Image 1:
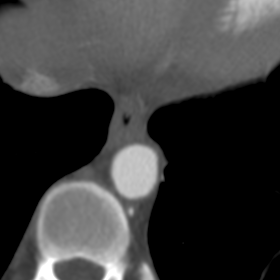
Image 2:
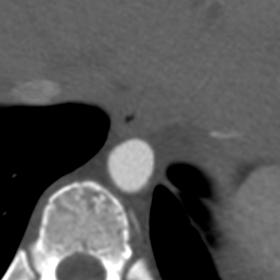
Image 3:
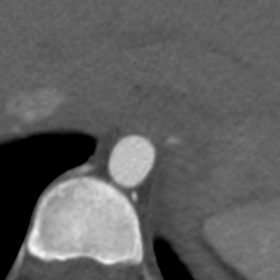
Consecutive axial CT angiogram images running from head to feet.
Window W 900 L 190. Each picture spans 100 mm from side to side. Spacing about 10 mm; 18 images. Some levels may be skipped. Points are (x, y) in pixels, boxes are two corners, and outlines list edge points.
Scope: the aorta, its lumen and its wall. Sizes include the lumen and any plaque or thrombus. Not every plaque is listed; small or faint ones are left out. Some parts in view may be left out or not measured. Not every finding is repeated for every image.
Image 3. Aorta outline (126, 136) (141, 136) (153, 148) (151, 167) (134, 186) (119, 184) (109, 171) (111, 153): unremarkable, short axis about 15 mm (oblique cut).
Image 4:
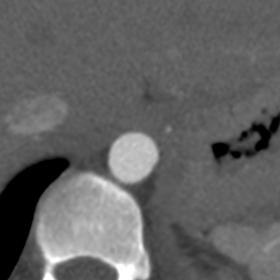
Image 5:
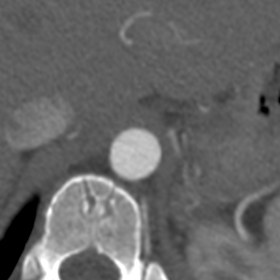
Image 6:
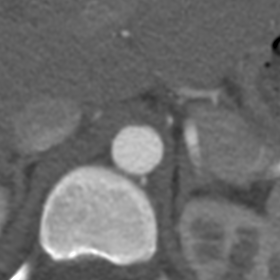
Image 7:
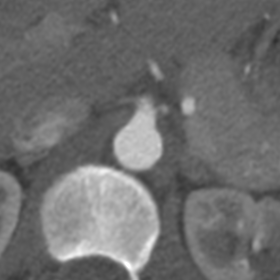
Image 7. Aorta outline (137, 110) (145, 110) (155, 116) (155, 129) (161, 137) (161, 155) (145, 169) (128, 169) (115, 154) (115, 136): unremarkable, about 16 mm wide, cut at a slant.
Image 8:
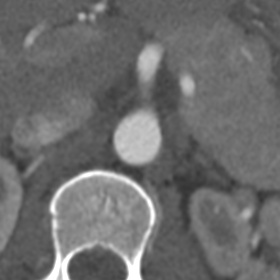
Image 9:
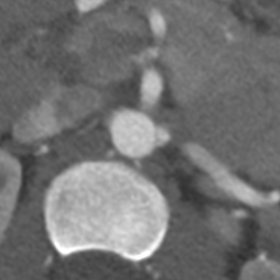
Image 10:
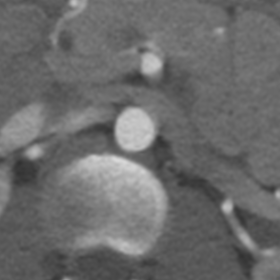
Image 8. Abdominal aorta outline (139, 110) (149, 110) (155, 116) (161, 144) (157, 154) (148, 162) (130, 163) (115, 148) (115, 131) (125, 117): unremarkable, measuring 20 by 17 mm.
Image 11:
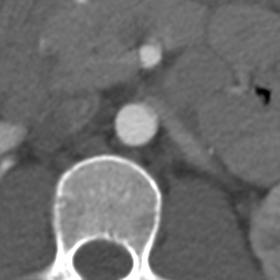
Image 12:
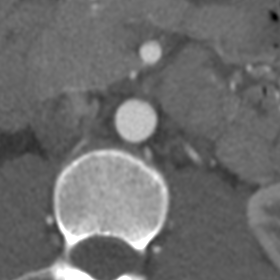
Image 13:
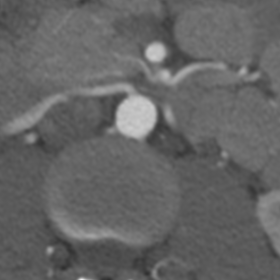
Image 11. Abdominal aorta outline (127, 104) (147, 104) (157, 114) (153, 135) (137, 145) (125, 143) (117, 133) (118, 113): unremarkable, about 15 mm across.
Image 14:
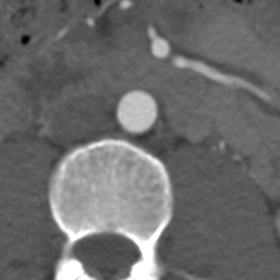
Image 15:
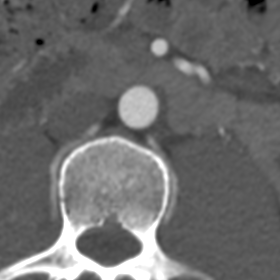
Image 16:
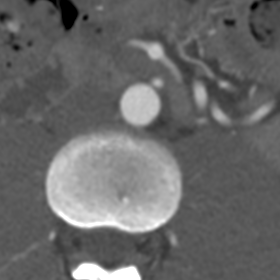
Image 14. Abdominal aorta outline (130, 91) (143, 91) (155, 103) (155, 118) (145, 130) (127, 130) (118, 119) (118, 103): unremarkable, about 14 mm across.
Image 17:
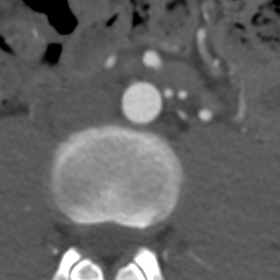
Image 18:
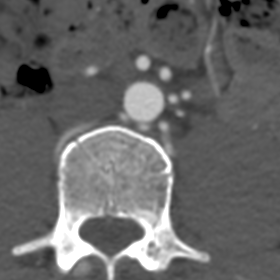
Image 17. Abdominal aorta outline (135, 82) (151, 84) (161, 96) (159, 112) (147, 122) (130, 120) (122, 109) (124, 92): normal, 15 x 14 mm.
IMPRESSION
Normal aorta on these images.